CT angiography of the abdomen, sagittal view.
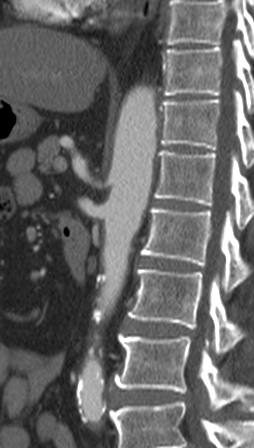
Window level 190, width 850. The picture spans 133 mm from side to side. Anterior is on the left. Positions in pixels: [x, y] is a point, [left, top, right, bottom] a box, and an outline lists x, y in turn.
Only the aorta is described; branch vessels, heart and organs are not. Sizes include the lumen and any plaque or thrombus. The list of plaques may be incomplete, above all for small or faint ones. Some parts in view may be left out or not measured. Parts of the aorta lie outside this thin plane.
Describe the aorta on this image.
Aorta from the diaphragm to the abdominal part outline [140, 86, 151, 86, 160, 93, 155, 173, 116, 295, 101, 318, 95, 319, 106, 283, 97, 280, 97, 275, 106, 271, 100, 253, 106, 225, 103, 217, 97, 216, 98, 208, 110, 199, 111, 189, 105, 184, 111, 173, 120, 100]: not aneurysmal, dissected or narrowed, greatest width here about 23 mm. Non-calcified plaque or thrombus: outline [148, 86, 160, 93, 158, 116, 155, 114, 153, 97, 147, 89], near 80 HU. Wall calcification: [97, 318]; [103, 277].
Abdominal aorta outline [88, 361, 96, 361, 101, 368, 101, 376, 105, 378, 102, 383, 101, 398, 106, 407, 105, 412, 98, 419, 86, 419, 79, 410, 80, 406, 76, 397, 78, 375, 83, 374]: not aneurysmal, dissected or narrowed, greatest width here about 14 mm. Contrast-filled lumen: outline [88, 361, 94, 361, 101, 368, 103, 384, 101, 408, 103, 412, 98, 419, 86, 417, 81, 405, 82, 375], about 340 HU. Wall calcification: [80, 386]; [103, 409].